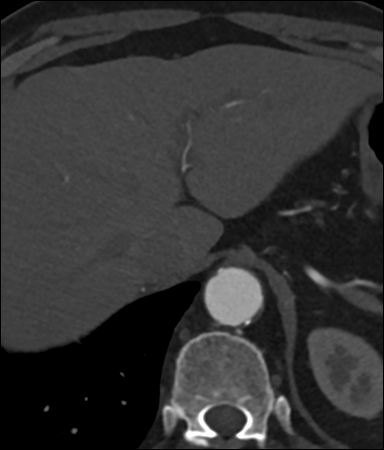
Axial CT angiogram image of the aorta.
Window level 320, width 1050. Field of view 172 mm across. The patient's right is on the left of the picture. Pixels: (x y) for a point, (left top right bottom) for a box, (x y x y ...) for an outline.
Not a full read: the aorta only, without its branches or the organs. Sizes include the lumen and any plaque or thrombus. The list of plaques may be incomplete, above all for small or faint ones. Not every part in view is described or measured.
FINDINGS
Aorta outline (217 269 242 270 258 283 263 293 263 308 250 324 224 323 210 312 206 301 206 289): not aneurysmal, dissected or narrowed, about 26 mm across. Calcified plaque: (247 322), on the left posterior side.
Impression:
No aneurysm, dissection or stenosis here. Atherosclerosis, with calcified plaque.